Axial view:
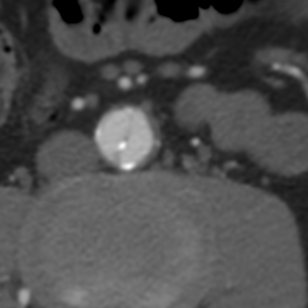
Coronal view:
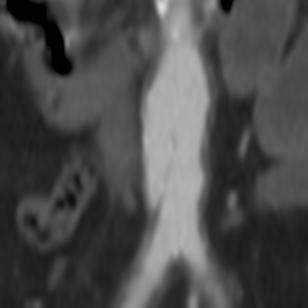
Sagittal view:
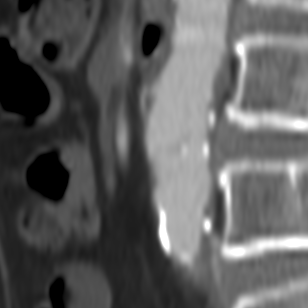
CT angiogram close-ups of the aorta: axial, coronal and sagittal.
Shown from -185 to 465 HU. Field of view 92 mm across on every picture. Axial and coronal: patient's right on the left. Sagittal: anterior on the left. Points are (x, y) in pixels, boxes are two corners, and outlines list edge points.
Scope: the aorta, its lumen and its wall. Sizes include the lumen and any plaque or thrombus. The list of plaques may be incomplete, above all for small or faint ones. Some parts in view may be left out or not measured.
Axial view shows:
Abdominal aorta: outline (114, 106) (135, 106) (157, 125) (157, 147) (133, 171) (122, 171) (99, 150) (95, 141) (97, 122)
- finding: dissected, with a true and a false lumen
- size: diameter about 19 mm
- true lumen: outline (125, 106) (131, 108) (132, 123) (118, 148) (115, 163) (99, 150) (98, 144) (104, 116), along the right wall, near 260 HU
- false lumen: outline (137, 110) (148, 121) (154, 143) (138, 164) (121, 165) (119, 155) (128, 150) (124, 139), on the left side, about 260 HU
- calcified plaque: (122, 145), along the posterior wall; (128, 166), along the posterior wall
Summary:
Dissection of the abdominal aorta. Aortic wall calcification.